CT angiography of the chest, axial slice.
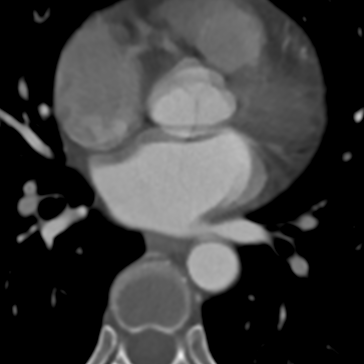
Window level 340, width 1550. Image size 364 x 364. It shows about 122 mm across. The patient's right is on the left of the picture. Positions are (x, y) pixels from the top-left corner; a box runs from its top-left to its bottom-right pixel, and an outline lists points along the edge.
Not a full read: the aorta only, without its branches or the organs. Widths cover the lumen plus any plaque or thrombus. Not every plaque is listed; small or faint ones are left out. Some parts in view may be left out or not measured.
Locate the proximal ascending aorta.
(150, 62)-(233, 140).
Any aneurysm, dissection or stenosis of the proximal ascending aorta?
Normal.
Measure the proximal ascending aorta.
About 26 mm across.
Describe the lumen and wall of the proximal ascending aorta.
Contrast-filled lumen: near 560 HU.
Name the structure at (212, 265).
Contrast-filled lumen of the descending aorta.
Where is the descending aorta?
(188, 239)-(237, 290).
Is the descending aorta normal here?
Normal.
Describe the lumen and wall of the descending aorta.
Contrast-filled lumen: near 590 HU.
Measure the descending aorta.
Diameter about 17 mm.